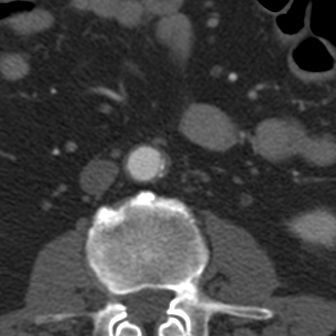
Axial CT angiography image of the abdomen.
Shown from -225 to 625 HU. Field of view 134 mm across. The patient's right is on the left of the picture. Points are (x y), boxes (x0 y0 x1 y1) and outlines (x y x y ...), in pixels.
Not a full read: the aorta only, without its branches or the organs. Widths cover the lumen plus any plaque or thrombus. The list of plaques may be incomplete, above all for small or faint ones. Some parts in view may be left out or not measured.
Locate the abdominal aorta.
Outline (139 148 151 148 164 160 166 172 162 176 140 179 132 174 128 160).
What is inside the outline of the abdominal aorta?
Patent lumen: near 330 HU.
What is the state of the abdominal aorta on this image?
Not aneurysmal, dissected or narrowed.
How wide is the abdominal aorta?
16 x 12 mm.